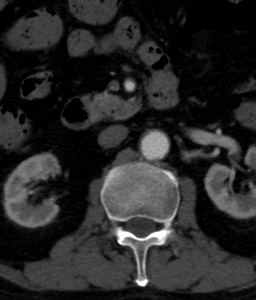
Axial CT angiogram image of the abdomen.
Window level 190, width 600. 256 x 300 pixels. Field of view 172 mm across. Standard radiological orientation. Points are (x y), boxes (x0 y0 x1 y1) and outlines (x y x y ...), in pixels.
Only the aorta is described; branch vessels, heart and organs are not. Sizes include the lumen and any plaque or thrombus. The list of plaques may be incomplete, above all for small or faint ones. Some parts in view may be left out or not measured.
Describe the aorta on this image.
Abdominal aorta (142 132 167 158): single lumen, without aneurysm or stenosis, measuring 19 by 17 mm. Patent lumen: about 270 HU.